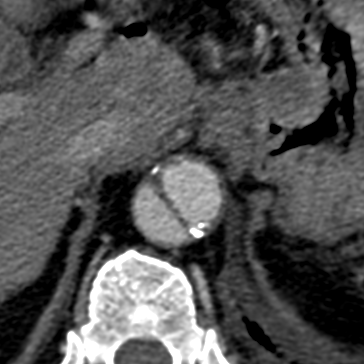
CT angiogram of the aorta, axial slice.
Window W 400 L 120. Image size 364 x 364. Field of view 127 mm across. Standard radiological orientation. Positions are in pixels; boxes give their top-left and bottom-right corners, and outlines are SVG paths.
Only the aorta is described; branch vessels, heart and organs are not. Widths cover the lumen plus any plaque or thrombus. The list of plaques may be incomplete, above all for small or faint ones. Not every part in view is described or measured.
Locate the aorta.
Outline M176 157L203 163L217 177L220 202L211 223L199 237L166 243L152 239L137 224L135 200L139 190L150 181L152 167Z.
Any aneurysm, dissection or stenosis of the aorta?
Dissected, with a true and a false lumen.
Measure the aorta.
32 x 28 mm.
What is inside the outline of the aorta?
True lumen: (x=155, y=218), on the right posterior side. False lumen: outline M182 159L202 163L217 177L220 202L212 218L185 220L164 191L163 169L178 165Z, on the left anterior side, about 180 HU. Wall calcification: (x=155, y=170), on the right anterior side; (x=198, y=234), on the left posterior side.